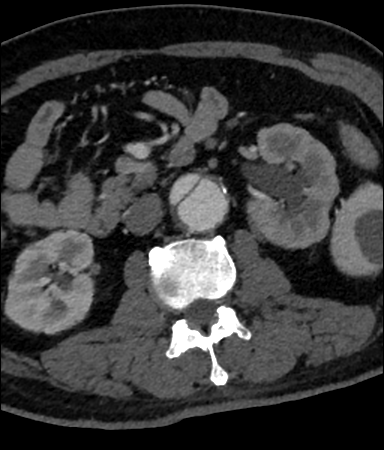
CT angiography of the abdomen, axial slice.
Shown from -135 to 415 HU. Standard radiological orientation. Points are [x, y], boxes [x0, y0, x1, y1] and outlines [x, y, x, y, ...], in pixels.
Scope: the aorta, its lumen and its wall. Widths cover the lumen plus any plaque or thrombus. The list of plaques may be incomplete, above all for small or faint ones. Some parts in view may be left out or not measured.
Findings:
Abdominal aorta outline [188, 174, 205, 176, 212, 182, 219, 180, 227, 192, 227, 210, 222, 220, 209, 231, 190, 231, 179, 217, 176, 206, 170, 202, 170, 193, 174, 183]: dissection, with two lumens. True lumen: outline [188, 174, 198, 174, 201, 181, 196, 183, 175, 204, 171, 203, 170, 193, 174, 183], on the right anterior side. False lumen: outline [204, 179, 208, 179, 221, 188, 220, 191, 228, 198, 227, 210, 222, 215, 222, 220, 218, 221, 209, 231, 190, 231, 189, 227, 179, 217, 177, 207, 189, 195, 188, 193], about 220 HU. Wall calcification: [224, 190], on the left anterior side.
IMPRESSION
Dissection of the abdominal aorta. Aortic wall calcification.